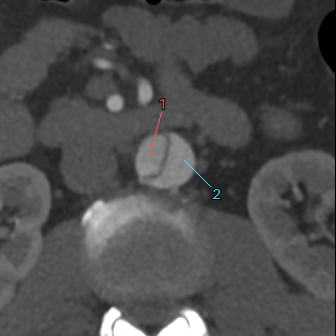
Transverse CT angiogram image through the abdomen.
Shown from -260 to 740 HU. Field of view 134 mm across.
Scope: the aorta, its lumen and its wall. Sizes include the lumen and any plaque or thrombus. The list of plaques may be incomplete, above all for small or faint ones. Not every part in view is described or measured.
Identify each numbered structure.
1. True lumen of the abdominal aorta.
2. False lumen of the abdominal aorta.
Dissection of the abdominal aorta.